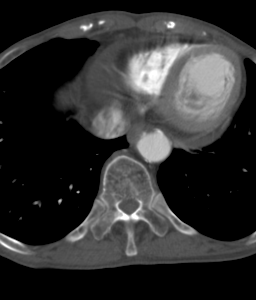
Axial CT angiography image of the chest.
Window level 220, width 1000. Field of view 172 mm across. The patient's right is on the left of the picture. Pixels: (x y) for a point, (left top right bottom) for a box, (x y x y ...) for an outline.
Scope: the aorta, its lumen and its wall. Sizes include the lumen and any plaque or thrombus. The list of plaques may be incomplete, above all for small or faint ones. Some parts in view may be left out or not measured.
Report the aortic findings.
Descending thoracic aorta: (135 126 171 162)
- finding: no aneurysm, dissection or stenosis
- size: diameter about 25 mm
- lumen: outline (154 133 158 135 161 133 169 144 167 154 158 160 154 160 147 153 143 155 137 146 143 136), near 450 HU
- non-calcified wall material: outline (149 126 155 130 153 133 145 134), on the anterior side; (164 132), on the left anterior side